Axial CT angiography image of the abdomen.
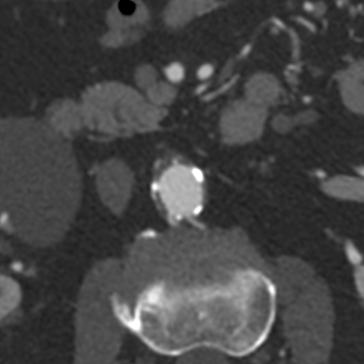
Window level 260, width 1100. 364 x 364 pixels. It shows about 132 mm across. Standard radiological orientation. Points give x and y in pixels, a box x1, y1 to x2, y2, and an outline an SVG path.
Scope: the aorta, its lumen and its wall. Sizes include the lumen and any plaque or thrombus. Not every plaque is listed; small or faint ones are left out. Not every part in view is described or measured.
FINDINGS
Abdominal aorta x1=151 y1=164 x2=202 y2=218: single lumen, without aneurysm or stenosis, diameter about 19 mm. Lumen: (x=182, y=194). Wall calcification: (x=155, y=186), along the right wall; (x=178, y=216), on the posterior side; (x=197, y=173), on the left anterior side; (x=197, y=210), along the left posterior wall.
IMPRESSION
No aneurysm, dissection or stenosis here. Calcified plaque.